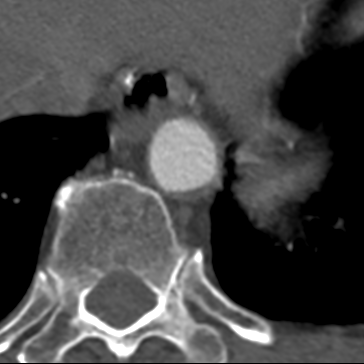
Transverse CT angiogram image through the aorta.
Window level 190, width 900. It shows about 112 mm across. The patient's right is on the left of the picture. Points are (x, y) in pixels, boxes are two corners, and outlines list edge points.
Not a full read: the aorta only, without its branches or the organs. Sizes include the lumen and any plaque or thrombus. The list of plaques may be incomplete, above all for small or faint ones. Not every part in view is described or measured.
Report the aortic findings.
Aorta: outline (174, 118) (195, 121) (215, 145) (215, 180) (193, 196) (166, 191) (155, 180) (149, 165) (153, 134) (162, 123)
- finding: not aneurysmal, dissected or narrowed
- size: 25 x 21 mm
- patent lumen: near 370 HU